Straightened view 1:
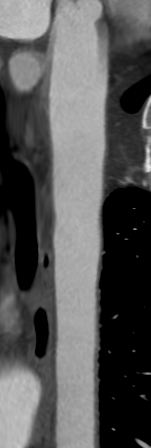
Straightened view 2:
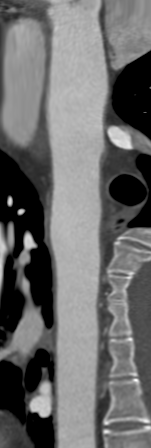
Straightened (curved planar) CT angiography reformats of the aorta in two planes at right angles.
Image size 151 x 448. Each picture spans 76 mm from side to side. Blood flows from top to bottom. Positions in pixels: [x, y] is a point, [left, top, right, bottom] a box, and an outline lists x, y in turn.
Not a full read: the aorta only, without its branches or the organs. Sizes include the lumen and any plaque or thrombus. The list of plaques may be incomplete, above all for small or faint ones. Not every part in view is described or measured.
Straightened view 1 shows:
Aorta from the ascending part to the descending thoracic part [49, 0, 106, 447]: unremarkable, up to about 28 mm wide on this picture.
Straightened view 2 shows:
Aorta from the ascending part to the descending thoracic part [48, 0, 106, 447]: unremarkable, greatest width here about 28 mm.
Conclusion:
Normal aorta here.